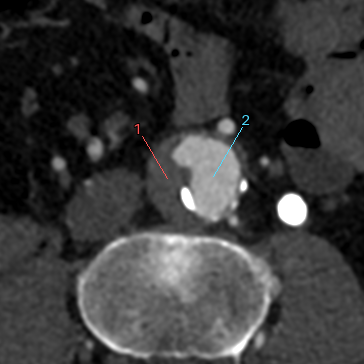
CT angiogram of the abdomen, axial slice.
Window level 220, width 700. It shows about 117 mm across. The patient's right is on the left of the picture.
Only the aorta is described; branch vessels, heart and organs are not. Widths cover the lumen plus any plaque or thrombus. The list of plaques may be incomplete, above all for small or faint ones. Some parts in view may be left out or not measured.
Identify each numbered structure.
1. Non-calcified wall material in the abdominal aorta.
2. True lumen of the abdominal aorta.
Dissection of the abdominal aorta. Aortic wall calcification.